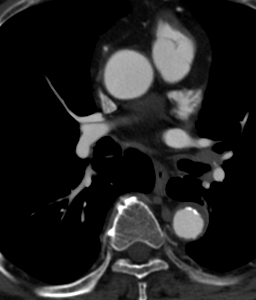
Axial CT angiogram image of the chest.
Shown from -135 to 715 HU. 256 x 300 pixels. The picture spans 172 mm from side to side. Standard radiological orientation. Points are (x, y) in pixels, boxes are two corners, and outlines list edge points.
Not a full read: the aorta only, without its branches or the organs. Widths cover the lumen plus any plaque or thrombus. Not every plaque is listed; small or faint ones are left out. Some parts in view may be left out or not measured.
FINDINGS
Proximal ascending aorta (105, 51)-(151, 97): no aneurysm, dissection or stenosis, measuring 32 by 31 mm.
Descending thoracic aorta (173, 204)-(206, 239): single lumen, without aneurysm or stenosis, 25 x 23 mm. Contrast-filled lumen: outline (183, 209) (193, 212) (202, 220) (200, 231) (193, 237) (181, 236) (174, 228) (174, 217) (178, 211). Wall calcification: (195, 212), on the anterior side.
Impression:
No aneurysm, dissection or stenosis here. Atherosclerosis, with calcified plaque.